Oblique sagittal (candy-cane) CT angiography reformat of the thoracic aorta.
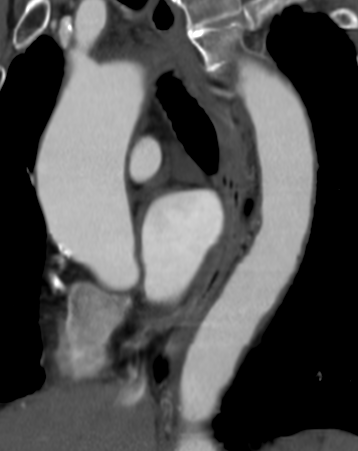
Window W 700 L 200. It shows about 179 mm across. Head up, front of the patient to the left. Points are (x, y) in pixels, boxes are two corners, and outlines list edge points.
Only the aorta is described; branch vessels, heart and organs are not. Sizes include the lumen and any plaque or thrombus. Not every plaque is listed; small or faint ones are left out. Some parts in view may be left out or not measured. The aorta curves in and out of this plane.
Aorta:
Ascending aorta (37, 53)-(154, 265): mildly dilated, greatest width here about 44 mm. Non-calcified wall material: (129, 58); (142, 113); (147, 90). Wall calcification: (67, 250).
Aorta from the descending thoracic part to the diaphragm (176, 54)-(316, 450): single lumen, without dissection or stenosis; this cut does not show the true width, only partly in this plane. Non-calcified wall material: (234, 84); (245, 115); (265, 65).
Impression:
Mild dilatation of the ascending aorta. Calcified and non-calcified wall material.